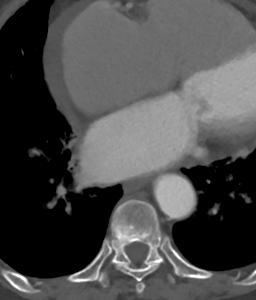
CT angiogram of the chest, axial slice.
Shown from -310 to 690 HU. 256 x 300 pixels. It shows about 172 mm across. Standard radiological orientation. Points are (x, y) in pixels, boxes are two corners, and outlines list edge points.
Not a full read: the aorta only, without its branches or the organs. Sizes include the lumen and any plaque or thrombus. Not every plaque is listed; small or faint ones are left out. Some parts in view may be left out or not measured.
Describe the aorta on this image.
Descending aorta: outline (164, 177) (179, 177) (189, 185) (192, 193) (191, 205) (187, 211) (179, 216) (170, 216) (165, 212) (157, 198) (158, 184)
- finding: single lumen, without aneurysm or stenosis
- size: about 24 mm wide, cut at a slant